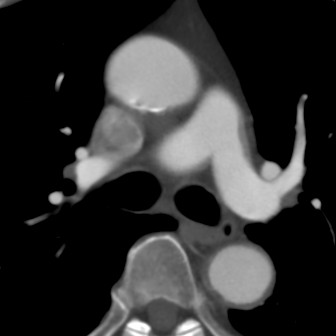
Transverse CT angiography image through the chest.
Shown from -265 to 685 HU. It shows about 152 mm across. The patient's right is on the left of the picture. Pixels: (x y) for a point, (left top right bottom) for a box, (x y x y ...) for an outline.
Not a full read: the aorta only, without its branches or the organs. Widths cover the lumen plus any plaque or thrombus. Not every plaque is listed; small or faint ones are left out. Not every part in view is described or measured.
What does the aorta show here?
Ascending aorta: outline (137 38 157 38 177 47 187 56 196 75 196 88 190 99 163 109 157 117 142 120 136 120 126 114 126 105 111 90 108 81 109 66 115 54)
- finding: slightly wide (borderline), with no dissection or stenosis
- size: about 38 mm across
- patent lumen: near 390 HU
- calcified plaque: (155 109), along the posterior wall
Descending thoracic aorta: outline (229 247 250 248 256 251 265 258 270 268 270 279 265 289 250 302 226 299 210 281 210 266 213 260)
- finding: no aneurysm, dissection or stenosis
- size: measuring 28 by 25 mm